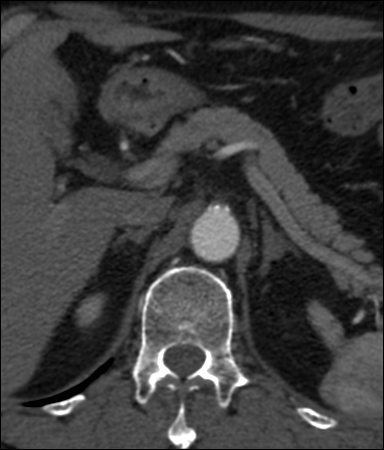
Axial CT angiography image of the abdomen.
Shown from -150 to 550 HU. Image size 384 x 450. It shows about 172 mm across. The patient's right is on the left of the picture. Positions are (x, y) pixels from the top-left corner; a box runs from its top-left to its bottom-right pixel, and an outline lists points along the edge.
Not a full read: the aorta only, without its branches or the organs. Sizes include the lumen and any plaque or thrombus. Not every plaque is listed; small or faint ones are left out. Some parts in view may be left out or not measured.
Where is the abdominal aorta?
Outline (207, 204) (224, 204) (237, 226) (237, 244) (234, 250) (221, 260) (207, 260) (195, 251) (192, 243) (192, 228) (204, 213).
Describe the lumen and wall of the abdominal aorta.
Lumen: near 280 HU.
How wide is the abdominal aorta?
About 20 mm wide, cut at a slant.
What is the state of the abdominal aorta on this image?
Single lumen, without aneurysm or stenosis.